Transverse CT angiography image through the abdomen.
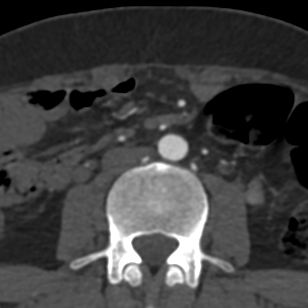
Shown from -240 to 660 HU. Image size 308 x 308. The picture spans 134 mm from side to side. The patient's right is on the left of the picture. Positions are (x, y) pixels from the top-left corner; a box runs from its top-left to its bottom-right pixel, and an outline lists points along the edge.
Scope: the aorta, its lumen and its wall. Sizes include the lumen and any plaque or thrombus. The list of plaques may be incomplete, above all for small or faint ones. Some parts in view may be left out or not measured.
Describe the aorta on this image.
Abdominal aorta outline (165, 136) (178, 136) (186, 143) (186, 153) (181, 158) (165, 158) (159, 152) (159, 142): unremarkable, measuring 13 by 10 mm. Lumen: about 420 HU.